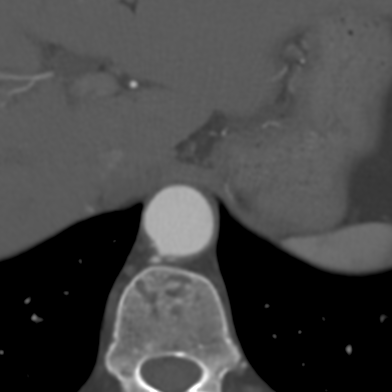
Axial CT angiography image of the aorta.
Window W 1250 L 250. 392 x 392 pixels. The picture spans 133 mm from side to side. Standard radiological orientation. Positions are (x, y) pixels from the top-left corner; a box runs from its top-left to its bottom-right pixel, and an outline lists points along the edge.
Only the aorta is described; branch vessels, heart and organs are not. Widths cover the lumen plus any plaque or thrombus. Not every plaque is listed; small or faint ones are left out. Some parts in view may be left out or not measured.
Aorta:
Aorta outline (172, 184) (196, 186) (204, 190) (214, 204) (210, 242) (194, 256) (180, 262) (160, 258) (142, 238) (146, 206) (162, 188): not aneurysmal, dissected or narrowed, about 26 mm across. Lumen: near 480 HU.
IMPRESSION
No aneurysm, dissection or stenosis here.